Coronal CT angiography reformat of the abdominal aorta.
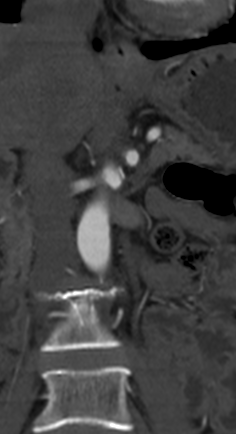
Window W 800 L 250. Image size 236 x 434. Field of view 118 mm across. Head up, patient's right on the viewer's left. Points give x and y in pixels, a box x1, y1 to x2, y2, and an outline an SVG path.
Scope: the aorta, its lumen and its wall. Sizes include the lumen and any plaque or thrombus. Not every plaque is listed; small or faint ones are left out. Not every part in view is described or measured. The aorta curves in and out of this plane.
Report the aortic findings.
Abdominal aorta x1=78 y1=207 x2=108 y2=266: no aneurysm, dissection or stenosis, greatest width here about 15 mm.